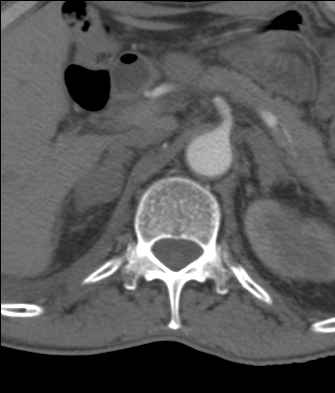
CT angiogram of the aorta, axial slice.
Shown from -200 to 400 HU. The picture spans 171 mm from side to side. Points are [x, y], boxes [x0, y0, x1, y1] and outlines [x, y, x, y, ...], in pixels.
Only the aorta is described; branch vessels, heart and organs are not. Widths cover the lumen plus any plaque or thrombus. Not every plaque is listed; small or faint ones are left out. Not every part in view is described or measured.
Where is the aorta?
[187, 131, 231, 176].
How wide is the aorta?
Diameter about 24 mm.
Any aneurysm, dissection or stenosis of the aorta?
Not aneurysmal, dissected or narrowed.
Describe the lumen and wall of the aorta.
Patent lumen: near 210 HU.